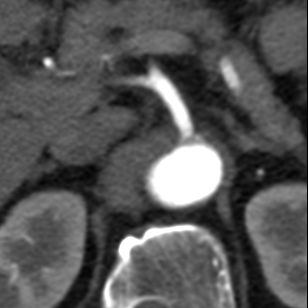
Axial CT angiogram image of the abdomen.
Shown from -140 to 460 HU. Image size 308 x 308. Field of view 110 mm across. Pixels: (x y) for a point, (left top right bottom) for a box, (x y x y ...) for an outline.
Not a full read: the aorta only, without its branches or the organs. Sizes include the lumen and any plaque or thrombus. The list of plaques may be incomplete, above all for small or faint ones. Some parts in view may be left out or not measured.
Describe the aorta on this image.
Abdominal aorta: (148 136 221 206)
- finding: no aneurysm, dissection or stenosis
- size: short axis about 22 mm (oblique cut)